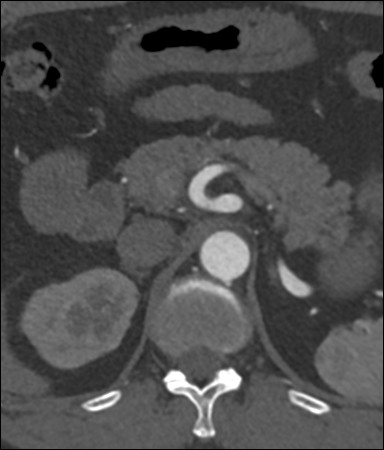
Axial CT angiography image of the aorta.
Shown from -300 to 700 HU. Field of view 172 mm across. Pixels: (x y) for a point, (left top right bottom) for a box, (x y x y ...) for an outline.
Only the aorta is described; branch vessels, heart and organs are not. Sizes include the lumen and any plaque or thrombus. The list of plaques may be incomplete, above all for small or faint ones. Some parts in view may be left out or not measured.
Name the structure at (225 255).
Contrast-filled lumen of the aorta.
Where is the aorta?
Outline (218 231 236 234 248 248 246 268 230 281 222 281 212 275 201 261 203 243).
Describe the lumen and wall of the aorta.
Contrast-filled lumen: about 440 HU.
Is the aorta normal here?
Not aneurysmal, dissected or narrowed.
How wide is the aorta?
Diameter about 22 mm.